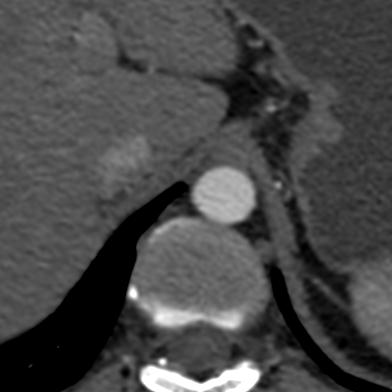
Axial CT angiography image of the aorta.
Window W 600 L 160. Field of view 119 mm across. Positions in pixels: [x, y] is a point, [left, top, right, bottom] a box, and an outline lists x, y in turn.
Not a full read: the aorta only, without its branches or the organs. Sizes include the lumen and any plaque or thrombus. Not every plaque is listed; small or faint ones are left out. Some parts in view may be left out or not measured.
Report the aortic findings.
[{"segment": "aorta", "location": "[195, 167, 254, 221]", "finding": "unremarkable", "size": "18 x 17 mm"}]